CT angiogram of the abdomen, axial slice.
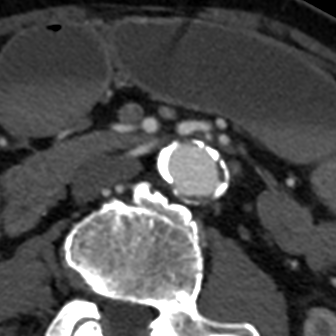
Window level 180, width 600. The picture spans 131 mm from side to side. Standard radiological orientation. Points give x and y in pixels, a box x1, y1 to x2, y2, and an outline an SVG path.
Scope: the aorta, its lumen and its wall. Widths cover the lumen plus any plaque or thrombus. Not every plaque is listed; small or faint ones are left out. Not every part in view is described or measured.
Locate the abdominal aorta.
Outline M171 141H201L213 148L227 168L225 191L217 198L198 203H187L176 196L171 185L158 171V154Z.
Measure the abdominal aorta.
Short axis about 23 mm (oblique cut).
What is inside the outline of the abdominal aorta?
Lumen: (x=193, y=170), near 270 HU. Calcified plaque: (x=164, y=155), along the right wall; (x=213, y=153), along the left wall.
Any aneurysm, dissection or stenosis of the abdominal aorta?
Single lumen, without aneurysm or stenosis.